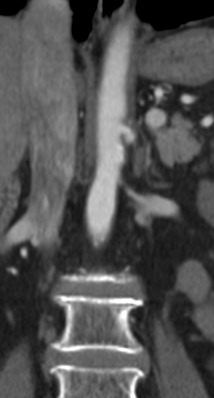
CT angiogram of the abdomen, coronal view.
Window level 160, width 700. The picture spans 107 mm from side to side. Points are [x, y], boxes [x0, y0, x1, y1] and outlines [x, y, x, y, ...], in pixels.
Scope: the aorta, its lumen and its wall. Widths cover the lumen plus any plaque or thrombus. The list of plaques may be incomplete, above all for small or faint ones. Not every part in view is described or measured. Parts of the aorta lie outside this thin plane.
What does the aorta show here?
Aorta from the descending thoracic part to the abdominal part outline [118, 31, 127, 31, 128, 38, 122, 118, 123, 121, 128, 122, 123, 124, 126, 126, 126, 132, 119, 136, 125, 149, 121, 151, 113, 214, 102, 240, 95, 240, 88, 225, 87, 203, 99, 160, 98, 106, 104, 64, 107, 60, 108, 49]: single lumen, without aneurysm or stenosis, only partly in this plane.